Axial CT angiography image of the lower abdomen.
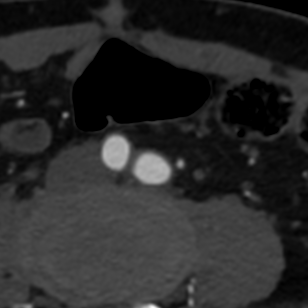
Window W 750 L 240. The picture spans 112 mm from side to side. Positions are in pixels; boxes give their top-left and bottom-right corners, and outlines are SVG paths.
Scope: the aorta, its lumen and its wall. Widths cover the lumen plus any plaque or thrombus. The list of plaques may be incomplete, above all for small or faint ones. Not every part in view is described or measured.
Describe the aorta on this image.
Right iliac artery outline M111 136H120L128 144V157L121 168H111L103 160V144Z: single lumen, without aneurysm or stenosis, short axis about 10 mm (oblique cut). Lumen: about 360 HU.
Left iliac artery outline M143 154H155L161 160V179L157 183H146L135 174V164Z: no aneurysm, dissection or stenosis, short axis about 10 mm (oblique cut).